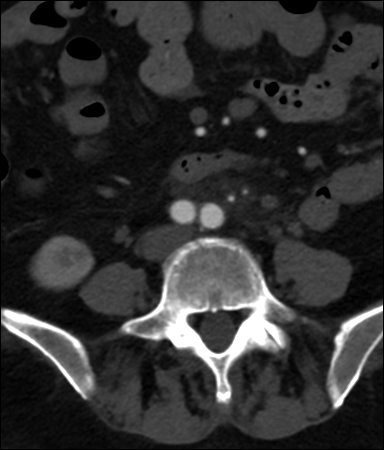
Transverse CT angiogram image through the lower abdomen.
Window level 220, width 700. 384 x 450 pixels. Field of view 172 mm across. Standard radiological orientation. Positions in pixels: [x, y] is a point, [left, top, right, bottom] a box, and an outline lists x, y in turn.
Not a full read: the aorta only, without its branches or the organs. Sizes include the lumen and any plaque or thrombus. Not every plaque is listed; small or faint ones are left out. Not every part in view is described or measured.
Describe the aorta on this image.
Right iliac artery [171, 201, 194, 222]: single lumen, without aneurysm or stenosis, short axis about 10 mm (oblique cut). Patent lumen: near 310 HU.
Left iliac artery [201, 204, 222, 227]: single lumen, without aneurysm or stenosis, measuring 11 by 10 mm.